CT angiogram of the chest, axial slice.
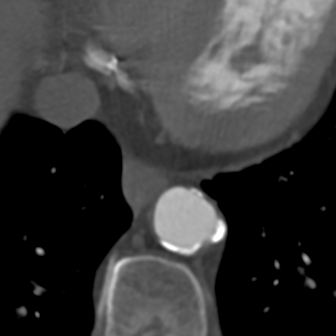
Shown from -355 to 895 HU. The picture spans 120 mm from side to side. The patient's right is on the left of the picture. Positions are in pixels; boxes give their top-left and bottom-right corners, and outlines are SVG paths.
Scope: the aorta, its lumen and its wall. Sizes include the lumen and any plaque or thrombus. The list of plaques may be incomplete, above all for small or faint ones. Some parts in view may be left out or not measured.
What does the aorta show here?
Descending aorta: x1=152 y1=186 x2=219 y2=256
- finding: not aneurysmal, dissected or narrowed
- size: about 25 mm across
- patent lumen: outline M173 186L190 188L213 205L216 216L211 220L202 244L196 241L189 248L177 247L156 235L152 225L154 205L160 195Z
- calcified plaque: (x=171, y=247), along the posterior wall; (x=219, y=234), along the left wall